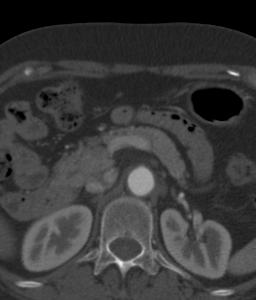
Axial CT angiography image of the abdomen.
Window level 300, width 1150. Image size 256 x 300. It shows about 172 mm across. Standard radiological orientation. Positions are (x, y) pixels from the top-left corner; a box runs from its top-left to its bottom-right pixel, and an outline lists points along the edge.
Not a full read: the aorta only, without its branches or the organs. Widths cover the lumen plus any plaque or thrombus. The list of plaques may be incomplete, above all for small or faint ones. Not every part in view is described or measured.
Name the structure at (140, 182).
Lumen of the abdominal aorta.
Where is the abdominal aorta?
(128, 169)-(153, 195).
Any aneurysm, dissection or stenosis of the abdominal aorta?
Single lumen, without aneurysm or stenosis.
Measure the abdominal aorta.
Measuring 18 by 17 mm.
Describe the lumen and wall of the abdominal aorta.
Lumen: near 440 HU.